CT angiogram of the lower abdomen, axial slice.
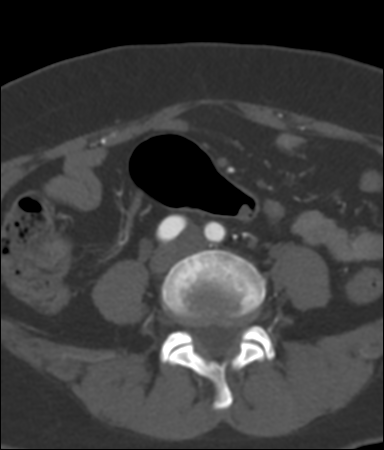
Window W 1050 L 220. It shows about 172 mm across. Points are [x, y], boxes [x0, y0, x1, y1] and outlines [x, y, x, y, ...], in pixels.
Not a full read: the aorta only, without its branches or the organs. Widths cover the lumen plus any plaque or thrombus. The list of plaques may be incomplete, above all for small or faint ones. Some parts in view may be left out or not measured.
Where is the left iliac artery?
Outline [210, 222, 222, 226, 222, 235, 217, 240, 210, 240, 204, 234, 204, 228].
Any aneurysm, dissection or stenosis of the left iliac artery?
Single lumen, without aneurysm or stenosis.
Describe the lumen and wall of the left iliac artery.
Patent lumen: about 520 HU.
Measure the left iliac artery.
Measuring 9 by 8 mm.